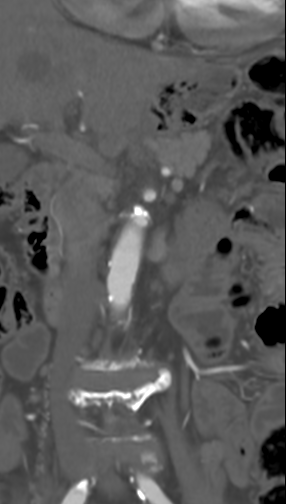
CT angiography of the abdomen, coronal view.
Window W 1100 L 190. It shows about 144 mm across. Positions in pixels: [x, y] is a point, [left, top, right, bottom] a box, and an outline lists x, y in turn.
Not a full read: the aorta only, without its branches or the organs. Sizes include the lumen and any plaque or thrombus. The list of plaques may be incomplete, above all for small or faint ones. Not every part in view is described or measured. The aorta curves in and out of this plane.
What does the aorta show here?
Abdominal aorta outline [131, 207, 143, 208, 149, 217, 146, 225, 141, 229, 139, 260, 130, 297, 123, 308, 115, 308, 108, 300, 107, 279, 110, 270, 108, 264, 119, 240, 116, 235, 123, 220, 121, 217, 130, 214, 132, 212, 127, 210]: not aneurysmal, dissected or narrowed, only partly in this plane. Non-calcified plaque or thrombus: [124, 223]. Wall calcification: [111, 298]; [137, 211].